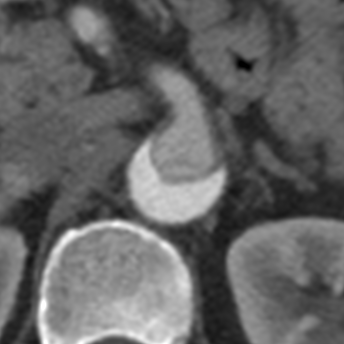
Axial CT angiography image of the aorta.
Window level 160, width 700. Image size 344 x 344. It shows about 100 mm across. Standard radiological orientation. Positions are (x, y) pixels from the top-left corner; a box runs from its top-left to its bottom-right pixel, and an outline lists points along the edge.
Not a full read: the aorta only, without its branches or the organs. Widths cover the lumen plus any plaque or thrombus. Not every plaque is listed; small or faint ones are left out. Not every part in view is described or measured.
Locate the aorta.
Outline (177, 120) (189, 120) (210, 141) (212, 155) (224, 169) (222, 191) (202, 216) (185, 222) (149, 220) (131, 199) (128, 167) (142, 143) (161, 136).
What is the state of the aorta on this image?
Dissection, with two lumens.
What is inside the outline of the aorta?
True lumen: outline (177, 120) (189, 120) (210, 141) (211, 170) (202, 179) (187, 183) (165, 181) (151, 160) (153, 142), on the anterior side. False lumen: (166, 200), along the posterior wall, near 350 HU.
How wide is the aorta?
About 28 mm across.